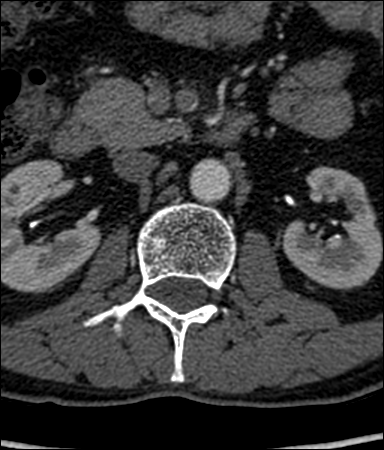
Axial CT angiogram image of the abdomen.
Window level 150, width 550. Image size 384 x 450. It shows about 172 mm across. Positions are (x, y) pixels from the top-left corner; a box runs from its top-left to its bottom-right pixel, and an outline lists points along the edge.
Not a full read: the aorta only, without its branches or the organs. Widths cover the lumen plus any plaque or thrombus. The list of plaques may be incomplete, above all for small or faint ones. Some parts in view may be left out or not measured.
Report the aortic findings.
Abdominal aorta (191, 161)-(228, 200): single lumen, without aneurysm or stenosis, about 18 mm across.